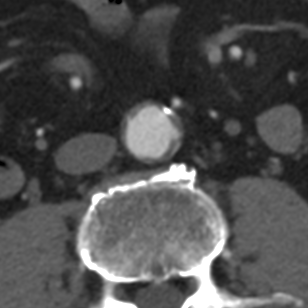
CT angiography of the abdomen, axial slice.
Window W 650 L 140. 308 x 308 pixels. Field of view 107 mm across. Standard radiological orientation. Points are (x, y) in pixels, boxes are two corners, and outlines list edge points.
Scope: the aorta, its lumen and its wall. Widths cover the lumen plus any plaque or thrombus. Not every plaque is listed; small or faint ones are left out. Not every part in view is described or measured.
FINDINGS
Abdominal aorta (124, 102)-(180, 162): no aneurysm, dissection or stenosis, about 21 mm across. Lumen: outline (147, 107) (161, 111) (171, 125) (171, 137) (160, 155) (136, 153) (127, 142) (129, 123). Non-calcified wall material: outline (141, 102) (147, 103) (146, 108) (125, 123) (124, 117), on the right anterior side; outline (172, 137) (177, 139) (176, 153) (169, 160) (143, 160) (144, 156) (160, 156), on the left posterior side; (176, 124), on the left side. Wall calcification: (167, 111), along the left anterior wall.
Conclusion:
No aneurysm, dissection or stenosis here. Atherosclerosis, with calcified plaque and non-calcified plaque or thrombus.